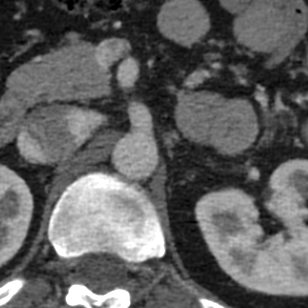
Axial CT image of the aorta.
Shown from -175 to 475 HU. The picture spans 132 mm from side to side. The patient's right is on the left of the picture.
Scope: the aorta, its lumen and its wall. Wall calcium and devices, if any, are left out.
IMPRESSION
This is an arterial-phase CT angiogram. Attenuation in the aorta is near 230 HU. Normal aorta.